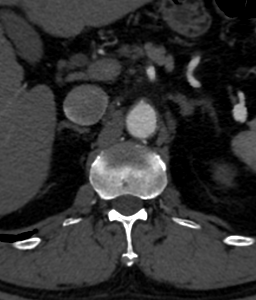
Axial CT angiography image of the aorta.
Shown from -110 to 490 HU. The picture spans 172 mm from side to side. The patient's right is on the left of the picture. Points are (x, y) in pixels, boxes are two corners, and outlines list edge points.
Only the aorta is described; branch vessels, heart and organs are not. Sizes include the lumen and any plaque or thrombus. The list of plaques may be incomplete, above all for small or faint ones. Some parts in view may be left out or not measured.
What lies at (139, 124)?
Patent lumen of the aorta.
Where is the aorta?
Outline (139, 103) (148, 104) (155, 112) (158, 119) (158, 125) (155, 132) (145, 138) (139, 138) (132, 135) (126, 125) (126, 119) (129, 112).
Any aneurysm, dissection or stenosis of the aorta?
Not aneurysmal, dissected or narrowed.
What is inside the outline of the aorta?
Patent lumen: near 260 HU.
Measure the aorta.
About 23 mm across.